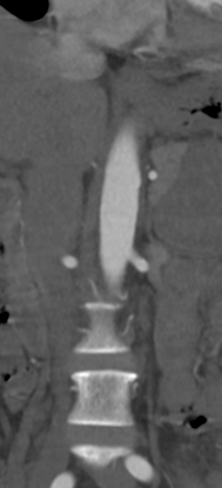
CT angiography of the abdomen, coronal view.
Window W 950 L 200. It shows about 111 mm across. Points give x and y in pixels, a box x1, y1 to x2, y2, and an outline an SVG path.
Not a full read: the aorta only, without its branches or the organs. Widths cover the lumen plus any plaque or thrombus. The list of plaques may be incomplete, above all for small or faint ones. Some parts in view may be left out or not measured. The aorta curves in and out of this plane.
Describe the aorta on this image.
Abdominal aorta x1=100 y1=134 x2=140 y2=283: unremarkable, up to about 18 mm wide on this picture.